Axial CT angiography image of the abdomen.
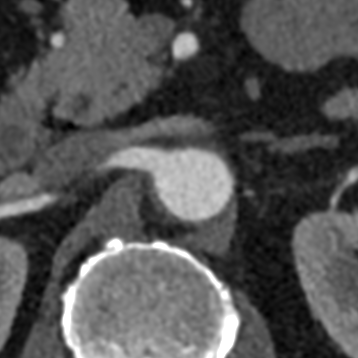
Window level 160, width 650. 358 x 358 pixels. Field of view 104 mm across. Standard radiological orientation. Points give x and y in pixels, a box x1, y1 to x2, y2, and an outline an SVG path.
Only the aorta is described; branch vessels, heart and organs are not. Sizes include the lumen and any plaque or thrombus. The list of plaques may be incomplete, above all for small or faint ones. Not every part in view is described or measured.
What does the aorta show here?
Abdominal aorta: x1=149 y1=151 x2=231 y2=219
- finding: single lumen, without aneurysm or stenosis
- size: 25 x 20 mm
- non-calcified wall material: outline M152 183L174 217H166L151 202Z, on the right posterior side